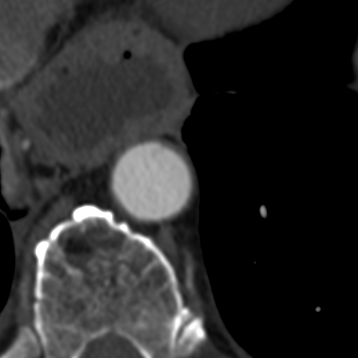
CT angiography of the aorta, axial slice.
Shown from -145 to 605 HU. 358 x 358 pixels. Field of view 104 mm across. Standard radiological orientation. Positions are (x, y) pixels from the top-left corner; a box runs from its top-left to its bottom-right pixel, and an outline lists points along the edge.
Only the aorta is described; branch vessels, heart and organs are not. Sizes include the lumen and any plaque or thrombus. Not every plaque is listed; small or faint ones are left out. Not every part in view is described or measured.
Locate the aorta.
(113, 142)-(190, 220).
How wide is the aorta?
Measuring 23 by 22 mm.
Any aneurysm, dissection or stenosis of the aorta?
No aneurysm, dissection or stenosis.
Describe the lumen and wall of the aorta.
Contrast-filled lumen: near 350 HU.